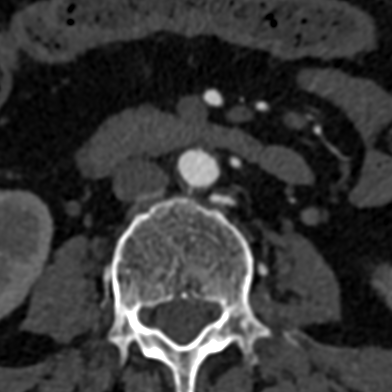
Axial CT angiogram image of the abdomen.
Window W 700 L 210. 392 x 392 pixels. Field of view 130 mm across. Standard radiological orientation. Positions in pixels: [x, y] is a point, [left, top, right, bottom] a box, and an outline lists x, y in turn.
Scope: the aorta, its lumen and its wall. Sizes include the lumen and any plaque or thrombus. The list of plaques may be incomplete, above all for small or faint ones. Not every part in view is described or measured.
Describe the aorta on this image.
Abdominal aorta [179, 151, 217, 186]: no aneurysm, dissection or stenosis, 14 x 11 mm.